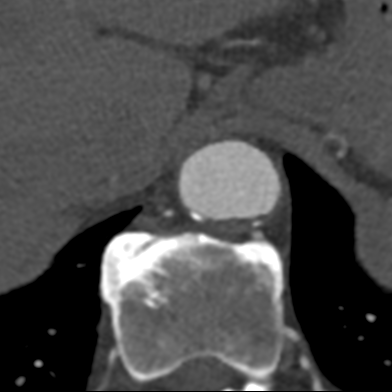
CT angiogram of the aorta, axial slice.
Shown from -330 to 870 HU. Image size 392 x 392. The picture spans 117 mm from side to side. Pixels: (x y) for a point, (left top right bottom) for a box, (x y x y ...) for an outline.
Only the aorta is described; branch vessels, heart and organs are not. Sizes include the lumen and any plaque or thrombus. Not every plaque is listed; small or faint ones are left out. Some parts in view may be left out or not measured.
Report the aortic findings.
Aorta: outline (220 142 243 142 256 149 270 160 277 174 275 203 254 227 243 231 220 231 208 224 197 224 188 215 181 197 183 163 209 144)
- finding: single lumen, without aneurysm or stenosis
- size: measuring 29 by 27 mm
- non-calcified plaque or thrombus: (232 225), on the posterior side, near 40 HU
- wall calcification: (196 216), along the right posterior wall